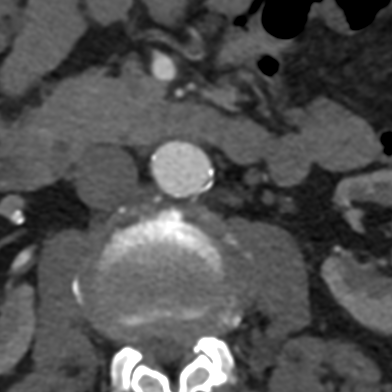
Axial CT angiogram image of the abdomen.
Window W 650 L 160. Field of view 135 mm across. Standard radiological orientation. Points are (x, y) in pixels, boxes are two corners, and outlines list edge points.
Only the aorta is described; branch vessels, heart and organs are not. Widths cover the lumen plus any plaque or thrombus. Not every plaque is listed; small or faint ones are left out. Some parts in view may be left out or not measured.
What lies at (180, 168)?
Contrast-filled lumen of the abdominal aorta.
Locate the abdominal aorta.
Outline (169, 141) (191, 143) (213, 165) (213, 182) (204, 191) (195, 196) (173, 196) (159, 186) (151, 170) (151, 155).
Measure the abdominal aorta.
22 x 19 mm.
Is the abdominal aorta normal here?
No aneurysm, dissection or stenosis.
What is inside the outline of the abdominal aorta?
Contrast-filled lumen: about 280 HU.